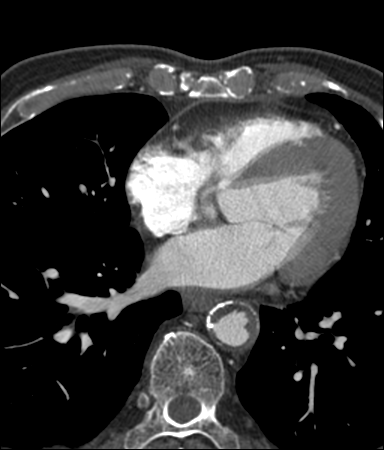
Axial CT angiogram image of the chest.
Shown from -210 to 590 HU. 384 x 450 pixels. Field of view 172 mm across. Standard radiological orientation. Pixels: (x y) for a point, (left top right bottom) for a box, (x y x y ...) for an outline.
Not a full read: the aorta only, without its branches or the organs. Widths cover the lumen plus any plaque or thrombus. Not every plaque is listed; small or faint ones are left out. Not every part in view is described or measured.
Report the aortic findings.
[{"segment": "descending thoracic aorta", "location": "outline (225 300 248 302 260 320 260 326 240 344 221 344 207 327 209 310 216 303)", "finding": "non-enhancing thickening of the wall", "size": "24 x 20 mm", "lumen": "(230 330), on the posterior side, 45% of the cross-section", "wall thickening": "outline (245 302 248 302 256 313 254 317 257 329 254 332 248 332 244 328 248 320 242 311 234 310 213 323 212 315 219 308 231 303 243 305), along the left anterior wall, near 30 HU", "calcified plaque": "(210 325), on the right side"}]